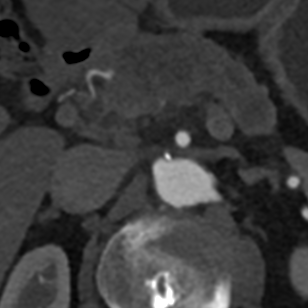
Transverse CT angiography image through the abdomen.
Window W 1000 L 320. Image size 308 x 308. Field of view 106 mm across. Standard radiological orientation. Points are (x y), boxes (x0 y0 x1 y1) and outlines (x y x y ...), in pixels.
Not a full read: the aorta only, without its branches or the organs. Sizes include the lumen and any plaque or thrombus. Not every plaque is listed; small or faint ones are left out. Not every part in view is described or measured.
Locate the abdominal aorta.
(154 157 210 205).
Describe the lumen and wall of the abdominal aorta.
Patent lumen: near 460 HU. Calcified plaque: (168 157), on the right anterior side.
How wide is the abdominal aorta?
Short axis about 16 mm (oblique cut).
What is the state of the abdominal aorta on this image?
No aneurysm, dissection or stenosis.